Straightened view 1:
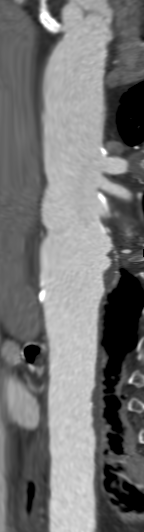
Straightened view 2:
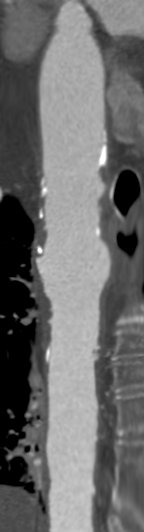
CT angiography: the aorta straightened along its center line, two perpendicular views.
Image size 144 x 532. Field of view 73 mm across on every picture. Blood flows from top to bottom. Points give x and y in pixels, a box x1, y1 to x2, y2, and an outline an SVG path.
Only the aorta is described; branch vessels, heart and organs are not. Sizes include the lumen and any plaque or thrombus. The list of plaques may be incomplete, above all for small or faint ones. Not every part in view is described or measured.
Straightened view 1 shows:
Aorta from the ascending part to the descending thoracic part x1=37 y1=0 x2=117 y2=531: mildly dilated in the arch, up to about 36 mm wide on this picture. Non-calcified plaque or thrombus: (x=98, y=420); (x=99, y=362); (x=111, y=276). Wall calcification: (x=42, y=295); (x=52, y=21); (x=102, y=198); (x=103, y=151); (x=104, y=153).
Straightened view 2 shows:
Aorta from the ascending part to the descending thoracic part x1=31 y1=0 x2=113 y2=531: mildly dilated in the arch, up to about 39 mm wide on this picture. Non-calcified plaque or thrombus: (x=45, y=312); (x=45, y=475). Wall calcification: (x=39, y=250); (x=44, y=190); (x=102, y=159).
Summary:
Mild dilatation of the aortic arch. Calcified plaque and non-calcified plaque or thrombus.